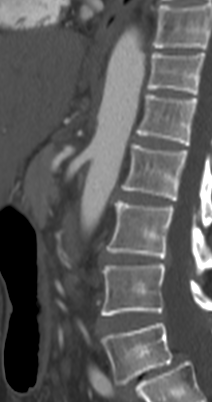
CT angiography of the abdomen, sagittal view.
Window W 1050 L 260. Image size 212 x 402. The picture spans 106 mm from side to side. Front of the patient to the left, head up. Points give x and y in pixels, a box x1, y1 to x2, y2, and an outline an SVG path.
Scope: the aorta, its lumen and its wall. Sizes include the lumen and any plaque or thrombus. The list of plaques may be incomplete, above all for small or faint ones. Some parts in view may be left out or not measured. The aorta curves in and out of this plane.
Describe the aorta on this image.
[{"segment": "aorta from the descending thoracic part to the abdominal part", "location": "outline M136 16H146L149 26L146 28L149 39L146 41L144 79L116 189L92 247L85 248L81 204L90 168L87 151L97 131V116L112 52L119 37L129 30V26L136 24Z", "finding": "no aneurysm, dissection or stenosis", "size": "greatest width here about 18 mm", "non-calcified wall material": "outline M140 16L146 17L148 26L146 29L149 39L146 41L145 52L140 49L139 36L133 28Z, about 60 HU"}]